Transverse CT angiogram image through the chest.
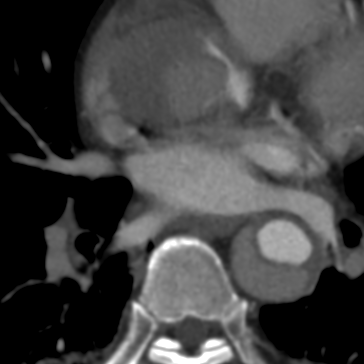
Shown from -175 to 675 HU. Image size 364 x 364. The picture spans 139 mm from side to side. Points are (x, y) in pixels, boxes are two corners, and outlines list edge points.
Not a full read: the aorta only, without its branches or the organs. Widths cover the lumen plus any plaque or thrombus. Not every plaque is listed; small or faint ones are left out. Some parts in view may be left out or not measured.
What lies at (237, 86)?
True lumen of the ascending aorta.
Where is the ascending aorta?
(109, 20)-(247, 130).
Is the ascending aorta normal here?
Dissected, with a true and a false lumen.
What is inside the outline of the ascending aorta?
True lumen: outline (229, 67) (245, 77) (247, 89) (242, 104) (230, 96) (226, 89) (230, 80), on the left side. False lumen: (155, 89), about 80 HU. Non-calcified wall material: outline (203, 33) (219, 41) (226, 39) (234, 47) (240, 58) (240, 73) (209, 40) (202, 42), on the left anterior side; (231, 102), on the left posterior side.
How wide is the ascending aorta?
Measuring 54 by 42 mm.
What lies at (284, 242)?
True lumen of the descending thoracic aorta.
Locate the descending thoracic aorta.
(232, 215)-(317, 300).
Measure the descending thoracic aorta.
Measuring 33 by 33 mm.
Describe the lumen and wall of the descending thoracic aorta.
True lumen: outline (271, 218) (292, 220) (311, 239) (313, 252) (301, 270) (292, 272) (270, 266) (270, 262) (257, 251) (256, 239) (250, 234) (252, 231) (257, 234) (258, 227), on the left anterior side, about 380 HU. False lumen: outline (249, 223) (252, 225) (248, 235) (250, 247) (264, 266) (295, 273) (314, 263) (317, 265) (313, 277) (299, 294) (284, 300) (264, 300) (241, 286) (232, 268) (232, 246) (237, 234), along the right posterior wall, near 160 HU.
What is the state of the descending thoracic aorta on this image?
Dissected, with a true and a false lumen.
The ascending aorta is involved: Stanford type A.